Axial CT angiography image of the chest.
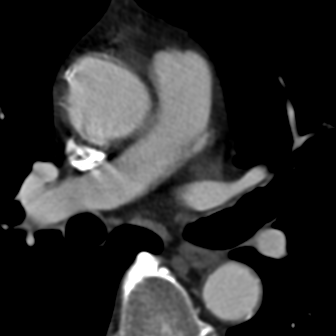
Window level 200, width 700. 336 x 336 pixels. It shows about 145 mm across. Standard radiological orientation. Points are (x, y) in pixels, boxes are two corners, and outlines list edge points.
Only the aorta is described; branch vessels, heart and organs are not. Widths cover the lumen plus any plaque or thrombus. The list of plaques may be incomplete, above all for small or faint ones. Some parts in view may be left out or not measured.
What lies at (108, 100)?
Patent lumen of the ascending aorta.
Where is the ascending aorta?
(63, 57)-(147, 144).
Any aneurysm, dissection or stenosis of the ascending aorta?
Borderline in width, below aneurysm size; no dissection or stenosis.
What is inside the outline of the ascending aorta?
Patent lumen: near 280 HU. Wall calcification: (69, 78), on the right anterior side.
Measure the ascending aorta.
About 36 mm across.
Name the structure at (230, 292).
Patent lumen of the descending thoracic aorta.
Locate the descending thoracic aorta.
(204, 265)-(259, 318).
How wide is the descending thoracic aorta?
Measuring 24 by 23 mm.
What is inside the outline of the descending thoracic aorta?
Patent lumen: near 280 HU.
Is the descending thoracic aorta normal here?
Single lumen, without aneurysm or stenosis.